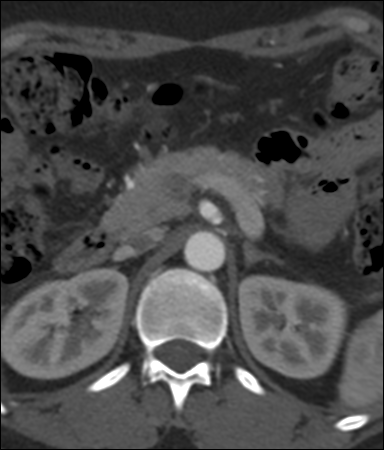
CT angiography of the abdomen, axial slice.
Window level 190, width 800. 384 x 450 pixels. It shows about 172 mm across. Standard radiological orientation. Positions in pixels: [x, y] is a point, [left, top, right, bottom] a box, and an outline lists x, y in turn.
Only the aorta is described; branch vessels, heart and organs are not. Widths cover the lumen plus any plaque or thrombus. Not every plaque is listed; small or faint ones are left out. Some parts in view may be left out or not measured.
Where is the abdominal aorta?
Outline [197, 234, 210, 234, 221, 243, 222, 259, 212, 269, 197, 269, 186, 257, 189, 240].
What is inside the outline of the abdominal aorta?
Patent lumen: about 340 HU.
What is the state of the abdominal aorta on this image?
Unremarkable.
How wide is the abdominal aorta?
17 x 16 mm.